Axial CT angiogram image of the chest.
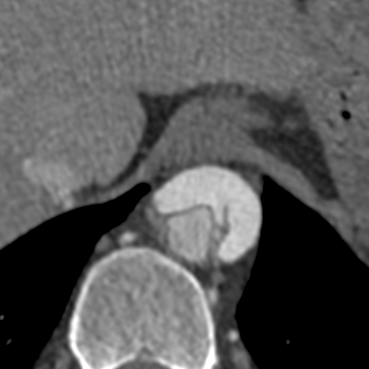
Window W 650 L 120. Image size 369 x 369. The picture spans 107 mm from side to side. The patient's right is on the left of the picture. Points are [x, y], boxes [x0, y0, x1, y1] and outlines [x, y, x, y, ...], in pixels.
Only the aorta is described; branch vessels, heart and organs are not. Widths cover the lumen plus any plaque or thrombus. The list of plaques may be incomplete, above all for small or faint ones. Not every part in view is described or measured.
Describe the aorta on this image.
Descending thoracic aorta [149, 167, 258, 260]: dissection, 33 x 27 mm. True lumen: outline [193, 210, 207, 210, 212, 222, 208, 247, 198, 260, 188, 260, 177, 251, 181, 243, 170, 241, 169, 221], on the right posterior side, near 200 HU. False lumen: outline [200, 167, 230, 171, 258, 201, 258, 232, 254, 241, 232, 260, 223, 260, 217, 254, 220, 241, 229, 232, 226, 207, 222, 213, 215, 213, 210, 205, 165, 209, 159, 196, 174, 176], along the left anterior wall, near 290 HU. Non-calcified wall material: outline [151, 204, 157, 206, 159, 213, 172, 215, 167, 222, 169, 250, 151, 232], on the right side; [214, 243], on the posterior side; [224, 229], on the left posterior side.